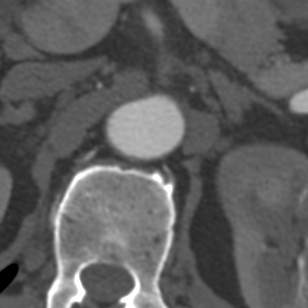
Axial CT angiogram image of the aorta.
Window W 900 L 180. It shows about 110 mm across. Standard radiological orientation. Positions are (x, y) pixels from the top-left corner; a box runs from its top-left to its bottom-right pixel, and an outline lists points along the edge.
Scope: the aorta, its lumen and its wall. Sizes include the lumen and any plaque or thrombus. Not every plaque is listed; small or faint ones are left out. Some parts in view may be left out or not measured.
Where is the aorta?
(109, 97)-(183, 158).
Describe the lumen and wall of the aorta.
Patent lumen: near 350 HU.
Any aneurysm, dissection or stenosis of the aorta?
Single lumen, without aneurysm or stenosis.
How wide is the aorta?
Short axis about 22 mm (oblique cut).